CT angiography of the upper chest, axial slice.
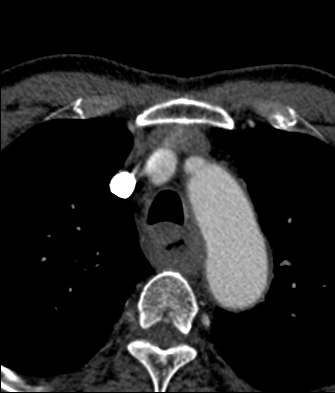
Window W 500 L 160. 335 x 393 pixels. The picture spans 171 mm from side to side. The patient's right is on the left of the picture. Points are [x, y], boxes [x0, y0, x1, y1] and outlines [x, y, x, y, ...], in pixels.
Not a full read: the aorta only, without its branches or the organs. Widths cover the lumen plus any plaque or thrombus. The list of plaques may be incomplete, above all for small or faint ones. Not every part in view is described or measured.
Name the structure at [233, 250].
Patent lumen of the aortic arch.
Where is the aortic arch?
Outline [199, 161, 218, 165, 236, 182, 251, 208, 258, 232, 262, 237, 266, 255, 265, 286, 260, 295, 246, 306, 225, 306, 215, 298, 208, 282, 206, 241, 195, 218, 189, 197, 190, 168].
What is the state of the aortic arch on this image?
No aneurysm, dissection or stenosis.
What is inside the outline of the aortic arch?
Patent lumen: about 250 HU.
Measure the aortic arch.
Cut lengthwise, about 31 mm wide.